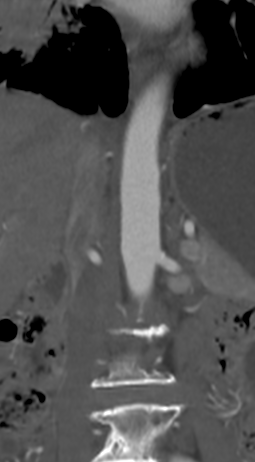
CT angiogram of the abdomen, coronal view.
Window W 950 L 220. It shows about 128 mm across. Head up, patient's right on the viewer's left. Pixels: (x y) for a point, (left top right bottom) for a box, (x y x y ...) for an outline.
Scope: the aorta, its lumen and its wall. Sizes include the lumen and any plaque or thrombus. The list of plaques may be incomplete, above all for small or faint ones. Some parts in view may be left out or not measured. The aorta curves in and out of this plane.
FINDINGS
Aorta from the diaphragm to the abdominal part (122 94 162 293): single lumen, without aneurysm or stenosis, up to about 18 mm wide on this picture.
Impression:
No aneurysm, dissection or stenosis here.